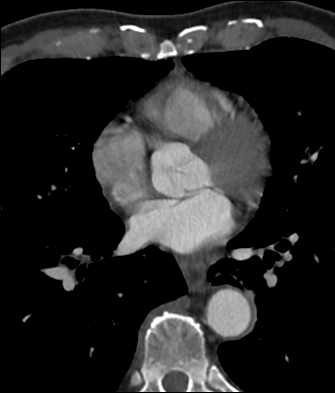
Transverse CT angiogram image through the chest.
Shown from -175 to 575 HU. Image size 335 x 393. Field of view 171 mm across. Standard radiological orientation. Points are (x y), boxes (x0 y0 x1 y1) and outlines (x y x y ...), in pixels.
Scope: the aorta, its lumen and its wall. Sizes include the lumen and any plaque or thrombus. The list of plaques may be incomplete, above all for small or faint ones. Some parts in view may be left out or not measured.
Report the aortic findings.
Descending thoracic aorta outline (220 291 235 291 247 302 249 320 245 328 238 334 221 334 208 322 210 301): unremarkable, about 22 mm across.